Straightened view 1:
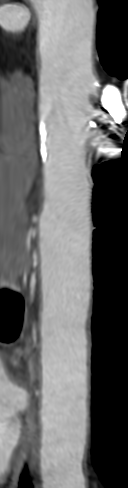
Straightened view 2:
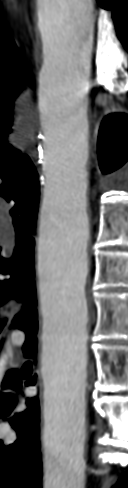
CT angiography: the aorta straightened along its center line, two perpendicular views.
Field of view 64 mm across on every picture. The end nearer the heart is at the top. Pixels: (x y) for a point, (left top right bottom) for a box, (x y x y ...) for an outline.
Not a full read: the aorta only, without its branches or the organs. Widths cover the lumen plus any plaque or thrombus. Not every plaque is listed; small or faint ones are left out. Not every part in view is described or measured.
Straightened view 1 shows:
Aorta from the ascending part to the descending thoracic part: outline (30 0 92 0 94 12 91 63 99 81 89 102 99 135 86 147 84 166 92 239 84 487 44 487 41 474 38 223 44 182 38 109 39 23)
- finding: not aneurysmal, dissected or narrowed
- size: greatest width here about 28 mm
- calcified plaque: (42 131)
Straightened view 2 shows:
Aorta from the ascending part to the descending thoracic part: outline (37 0 90 3 85 195 91 224 86 274 91 325 86 344 84 487 44 487 44 399 38 392 42 343 37 338 37 216 44 191 35 161 40 118 40 78 33 53 39 32)
- finding: single lumen, without aneurysm or stenosis
- size: up to about 28 mm wide on this picture
- non-calcified wall material: (38 51); (39 167)
- calcified plaque: (40 136); (40 149); (42 179)
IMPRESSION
No aneurysm, dissection or stenosis here. Atherosclerosis, with calcified and non-calcified wall material.